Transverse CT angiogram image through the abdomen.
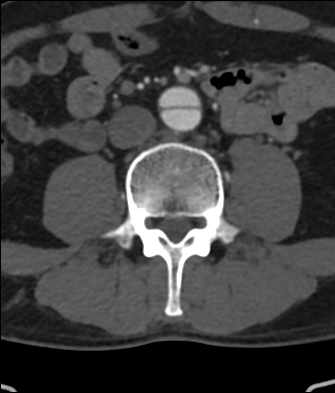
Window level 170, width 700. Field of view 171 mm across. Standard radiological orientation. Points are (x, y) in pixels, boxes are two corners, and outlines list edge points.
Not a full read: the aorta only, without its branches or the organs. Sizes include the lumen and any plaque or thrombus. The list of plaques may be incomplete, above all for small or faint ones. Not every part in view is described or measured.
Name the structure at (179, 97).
False lumen of the abdominal aorta.
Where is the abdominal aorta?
(160, 88)-(199, 130).
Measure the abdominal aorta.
23 x 20 mm.
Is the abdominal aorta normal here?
Dissection.
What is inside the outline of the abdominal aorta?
True lumen: outline (173, 109) (198, 110) (198, 122) (190, 129) (185, 130) (171, 127) (162, 118) (162, 112), along the posterior wall. False lumen: outline (173, 88) (189, 89) (197, 97) (198, 104) (160, 105) (162, 95), along the anterior wall, near 280 HU.